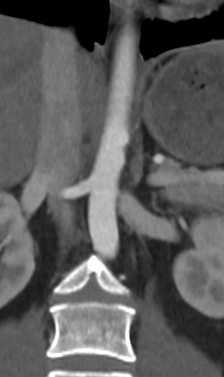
Coronal CT angiography reformat of the abdominal aorta.
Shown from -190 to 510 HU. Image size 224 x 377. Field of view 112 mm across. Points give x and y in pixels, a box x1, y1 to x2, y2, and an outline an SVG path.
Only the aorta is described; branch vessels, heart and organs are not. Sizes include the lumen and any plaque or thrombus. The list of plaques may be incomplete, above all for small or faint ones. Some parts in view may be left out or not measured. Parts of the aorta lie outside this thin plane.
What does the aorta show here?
Aorta from the descending thoracic part to the abdominal part: outline M126 32H132L133 37V67L130 70L133 75L125 129L128 142L124 144V163L118 172L117 195L113 199L116 249L113 256H103L94 248L90 235L88 177L93 171L111 112L109 97L116 55Z
- finding: single lumen, without aneurysm or stenosis
- size: only partly in this plane